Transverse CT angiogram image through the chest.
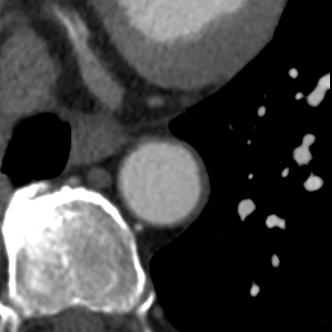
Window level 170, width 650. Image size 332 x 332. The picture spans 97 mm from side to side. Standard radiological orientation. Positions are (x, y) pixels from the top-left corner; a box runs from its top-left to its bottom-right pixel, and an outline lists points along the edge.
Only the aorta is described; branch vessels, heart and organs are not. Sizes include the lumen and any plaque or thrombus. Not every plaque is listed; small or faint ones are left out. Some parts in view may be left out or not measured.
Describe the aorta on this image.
Descending aorta outline (157, 135) (172, 135) (190, 142) (204, 156) (211, 174) (211, 189) (204, 207) (190, 221) (172, 228) (157, 228) (139, 221) (125, 207) (118, 189) (118, 174) (125, 156) (139, 142): single lumen, without aneurysm or stenosis, diameter about 27 mm. Patent lumen: outline (162, 144) (193, 163) (194, 176) (186, 180) (196, 194) (184, 204) (183, 212) (169, 212) (167, 219) (148, 219) (131, 204) (134, 195) (125, 193) (122, 172) (129, 158) (138, 159) (136, 154) (141, 149). Non-calcified plaque or thrombus: outline (157, 135) (172, 135) (190, 142) (204, 156) (211, 174) (211, 189) (204, 207) (190, 221) (172, 228) (148, 226) (146, 222) (167, 222) (173, 213) (183, 215) (198, 193) (196, 175) (194, 163) (183, 150) (164, 143) (138, 148) (139, 142), on the left side, near 40 HU.